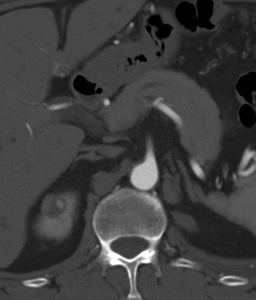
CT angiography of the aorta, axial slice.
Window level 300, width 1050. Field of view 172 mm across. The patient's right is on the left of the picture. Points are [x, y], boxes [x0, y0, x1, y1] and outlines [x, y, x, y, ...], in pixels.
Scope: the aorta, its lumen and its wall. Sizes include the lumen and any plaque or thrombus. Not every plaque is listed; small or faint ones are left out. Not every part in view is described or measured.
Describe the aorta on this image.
[{"segment": "aorta", "location": "[131, 161, 157, 189]", "finding": "not aneurysmal, dissected or narrowed", "size": "20 x 18 mm", "lumen": "about 540 HU"}]